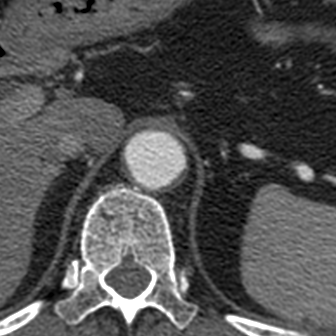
Axial CT angiography image of the aorta.
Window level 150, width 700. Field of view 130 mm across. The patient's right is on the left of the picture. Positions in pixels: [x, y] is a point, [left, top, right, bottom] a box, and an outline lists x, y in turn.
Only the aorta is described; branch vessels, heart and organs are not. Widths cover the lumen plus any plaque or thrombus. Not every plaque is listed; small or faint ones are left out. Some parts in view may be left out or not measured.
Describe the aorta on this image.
Aorta outline [142, 130, 165, 131, 183, 144, 186, 170, 174, 187, 165, 191, 148, 191, 134, 186, 125, 177, 121, 168, 123, 145, 134, 133]: not aneurysmal, dissected or narrowed, 26 x 24 mm. Patent lumen: outline [148, 131, 167, 133, 179, 145, 184, 157, 184, 167, 176, 176, 157, 187, 139, 182, 130, 170, 125, 155, 126, 146, 132, 138], about 310 HU. Non-calcified plaque or thrombus: [128, 173], on the right posterior side; [174, 182], on the left posterior side.